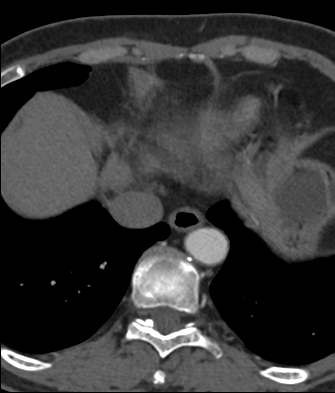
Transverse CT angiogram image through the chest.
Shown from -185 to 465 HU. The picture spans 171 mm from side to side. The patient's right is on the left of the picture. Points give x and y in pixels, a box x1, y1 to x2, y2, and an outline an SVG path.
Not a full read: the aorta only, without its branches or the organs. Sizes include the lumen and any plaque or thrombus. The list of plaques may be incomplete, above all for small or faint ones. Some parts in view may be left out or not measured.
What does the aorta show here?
[{"segment": "descending aorta", "location": "outline M199 229H214L226 241V250L218 261L199 260L187 248V239L191 233Z", "finding": "not aneurysmal, dissected or narrowed", "size": "measuring 21 by 17 mm"}]